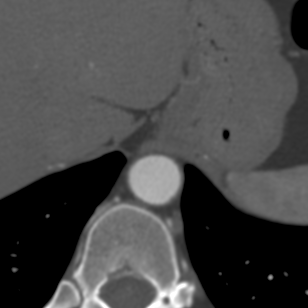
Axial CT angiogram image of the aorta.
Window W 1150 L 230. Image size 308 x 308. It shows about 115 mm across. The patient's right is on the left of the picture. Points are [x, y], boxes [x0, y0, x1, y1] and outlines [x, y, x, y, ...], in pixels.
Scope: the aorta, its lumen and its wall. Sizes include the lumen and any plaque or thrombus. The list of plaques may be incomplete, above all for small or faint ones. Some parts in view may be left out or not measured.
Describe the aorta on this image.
Aorta [129, 154, 180, 203]: single lumen, without aneurysm or stenosis, measuring 20 by 19 mm.